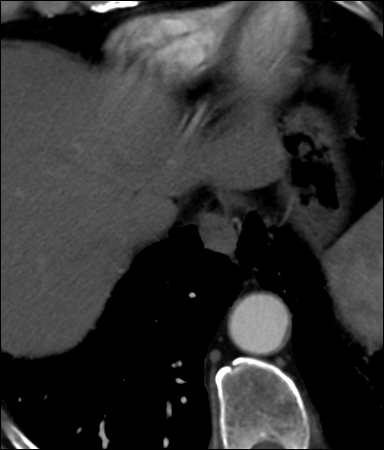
Transverse CT angiogram image through the aorta.
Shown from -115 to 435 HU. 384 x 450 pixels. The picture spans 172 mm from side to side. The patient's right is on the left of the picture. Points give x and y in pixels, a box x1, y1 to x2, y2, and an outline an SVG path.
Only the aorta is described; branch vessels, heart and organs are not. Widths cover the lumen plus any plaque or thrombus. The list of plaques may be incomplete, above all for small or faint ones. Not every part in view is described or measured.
Aorta:
Aorta x1=231 y1=296 x2=287 y2=351: no aneurysm, dissection or stenosis, diameter about 25 mm. Contrast-filled lumen: about 240 HU.
Impression:
No aneurysm, dissection or stenosis here.